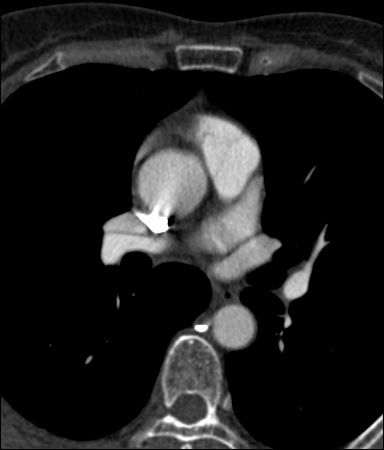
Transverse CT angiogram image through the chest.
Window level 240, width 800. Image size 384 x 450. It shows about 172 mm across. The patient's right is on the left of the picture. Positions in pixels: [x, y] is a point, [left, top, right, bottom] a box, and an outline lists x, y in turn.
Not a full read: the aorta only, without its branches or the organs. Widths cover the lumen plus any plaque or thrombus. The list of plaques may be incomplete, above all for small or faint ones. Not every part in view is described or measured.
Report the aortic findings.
Descending aorta [213, 306, 252, 347]: no aneurysm, dissection or stenosis, about 18 mm across. Lumen: near 340 HU.